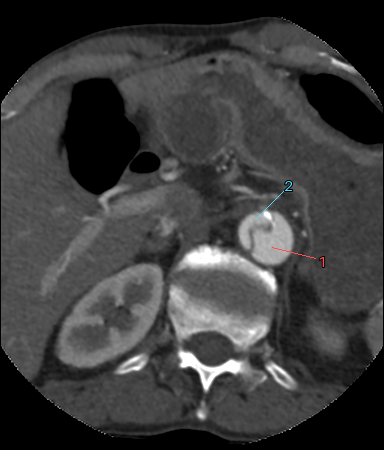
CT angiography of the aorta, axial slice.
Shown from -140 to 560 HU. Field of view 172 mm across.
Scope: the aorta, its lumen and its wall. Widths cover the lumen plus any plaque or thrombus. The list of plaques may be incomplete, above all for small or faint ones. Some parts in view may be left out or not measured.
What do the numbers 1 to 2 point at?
1. False lumen of the aorta.
2. True lumen of the aorta.
Dissection of the aorta.